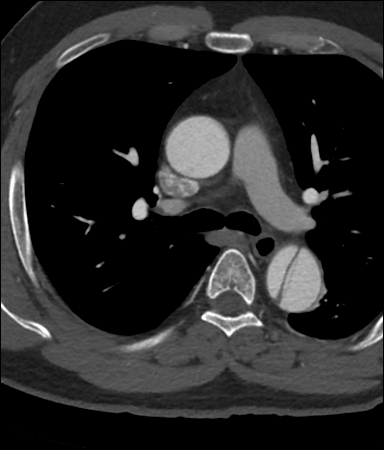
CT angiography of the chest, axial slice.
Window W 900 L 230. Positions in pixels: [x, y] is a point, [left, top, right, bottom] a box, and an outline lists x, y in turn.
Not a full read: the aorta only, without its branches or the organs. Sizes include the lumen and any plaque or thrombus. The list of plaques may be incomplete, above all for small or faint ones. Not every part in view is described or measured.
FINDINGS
Ascending aorta outline [198, 116, 214, 119, 225, 130, 228, 139, 227, 161, 216, 173, 206, 177, 190, 177, 181, 174, 171, 167, 167, 157, 167, 139, 173, 129, 183, 120]: no dissection or stenosis seen.
Descending thoracic aorta outline [285, 246, 296, 246, 306, 249, 315, 259, 320, 272, 320, 290, 317, 294, 317, 300, 307, 309, 288, 311, 281, 308, 279, 300, 276, 297, 270, 296, 267, 288, 267, 270, 269, 265, 273, 257]: dissection. True lumen: [277, 273], on the right anterior side. False lumen: outline [303, 249, 306, 249, 315, 259, 320, 272, 320, 290, 317, 294, 317, 300, 307, 309, 288, 311, 279, 305, 281, 303, 282, 291], along the left posterior wall, near 380 HU.
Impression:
Dissection of the descending thoracic aorta.